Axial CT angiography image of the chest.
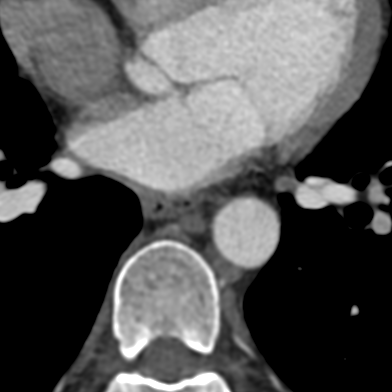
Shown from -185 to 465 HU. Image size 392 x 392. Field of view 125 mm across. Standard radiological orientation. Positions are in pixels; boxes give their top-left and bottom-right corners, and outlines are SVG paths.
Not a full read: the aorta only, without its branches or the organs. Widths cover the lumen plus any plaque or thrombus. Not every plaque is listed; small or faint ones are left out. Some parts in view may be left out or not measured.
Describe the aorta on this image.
Descending thoracic aorta x1=215 y1=200 x2=278 y2=264: not aneurysmal, dissected or narrowed, measuring 21 by 20 mm.